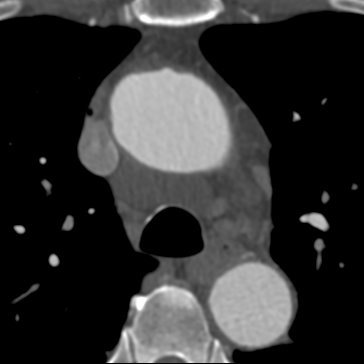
Axial CT angiography image of the chest.
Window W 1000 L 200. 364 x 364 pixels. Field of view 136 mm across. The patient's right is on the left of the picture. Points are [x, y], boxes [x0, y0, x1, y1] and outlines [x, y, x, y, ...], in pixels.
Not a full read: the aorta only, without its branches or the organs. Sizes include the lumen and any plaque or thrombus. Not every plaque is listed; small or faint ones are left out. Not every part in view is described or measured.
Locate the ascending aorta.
[111, 68, 230, 173].
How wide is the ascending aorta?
About 37 mm wide, cut at a slant.
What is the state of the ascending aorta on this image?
Borderline calibre; not dissected or narrowed.
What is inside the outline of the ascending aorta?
Lumen: about 420 HU.
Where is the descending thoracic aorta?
[209, 262, 291, 345].
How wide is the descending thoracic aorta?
Measuring 32 by 30 mm.
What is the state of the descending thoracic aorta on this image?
Mild dilatation; no dissection or stenosis.
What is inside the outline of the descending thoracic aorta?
Lumen: about 390 HU.